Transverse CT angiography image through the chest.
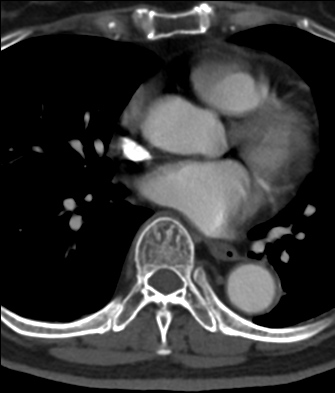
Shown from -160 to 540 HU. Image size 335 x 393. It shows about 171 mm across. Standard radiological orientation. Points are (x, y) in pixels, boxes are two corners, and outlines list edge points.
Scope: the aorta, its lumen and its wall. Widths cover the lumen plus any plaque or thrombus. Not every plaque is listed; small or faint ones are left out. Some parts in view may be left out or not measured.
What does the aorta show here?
Descending aorta: (228, 265)-(278, 311)
- finding: no aneurysm, dissection or stenosis
- size: measuring 27 by 24 mm
- patent lumen: about 280 HU
- non-calcified plaque or thrombus: (276, 287), on the left side, near 70 HU